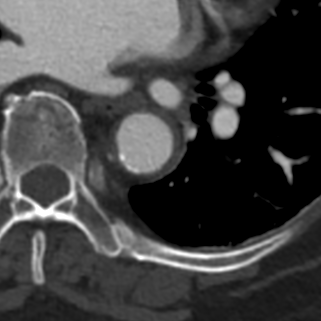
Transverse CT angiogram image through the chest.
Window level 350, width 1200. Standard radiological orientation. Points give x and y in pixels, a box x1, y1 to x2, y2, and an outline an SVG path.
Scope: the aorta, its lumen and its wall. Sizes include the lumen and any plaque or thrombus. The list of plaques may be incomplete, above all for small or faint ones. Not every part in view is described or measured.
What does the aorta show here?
[{"segment": "descending aorta", "location": "x1=109 y1=112 x2=182 y2=178", "finding": "single lumen, without aneurysm or stenosis", "lumen": "(x=144, y=150), about 490 HU", "non-calcified plaque or thrombus": "(x=112, y=143), on the right side; outline M172 158L178 161L168 173L158 178L142 176L144 172L158 170Z, on the left posterior side; (x=173, y=128), on the left anterior side", "wall calcification": "(x=122, y=157), on the right posterior side"}]